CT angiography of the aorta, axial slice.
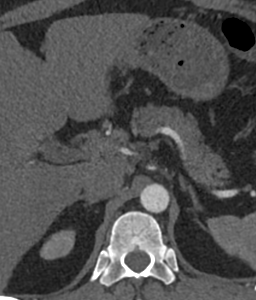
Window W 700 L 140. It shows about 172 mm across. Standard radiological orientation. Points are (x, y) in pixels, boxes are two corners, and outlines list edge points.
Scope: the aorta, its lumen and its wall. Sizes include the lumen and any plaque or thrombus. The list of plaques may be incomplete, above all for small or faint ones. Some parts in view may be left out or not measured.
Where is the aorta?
Outline (151, 185) (162, 187) (168, 196) (165, 207) (159, 211) (147, 209) (142, 203) (141, 194) (147, 186).
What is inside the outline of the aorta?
Patent lumen: about 280 HU.
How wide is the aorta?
Measuring 19 by 18 mm.
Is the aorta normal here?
Unremarkable.